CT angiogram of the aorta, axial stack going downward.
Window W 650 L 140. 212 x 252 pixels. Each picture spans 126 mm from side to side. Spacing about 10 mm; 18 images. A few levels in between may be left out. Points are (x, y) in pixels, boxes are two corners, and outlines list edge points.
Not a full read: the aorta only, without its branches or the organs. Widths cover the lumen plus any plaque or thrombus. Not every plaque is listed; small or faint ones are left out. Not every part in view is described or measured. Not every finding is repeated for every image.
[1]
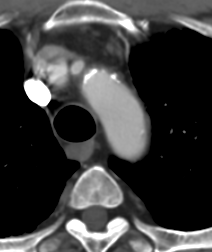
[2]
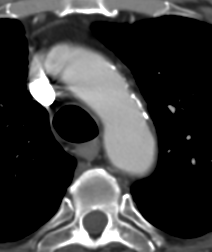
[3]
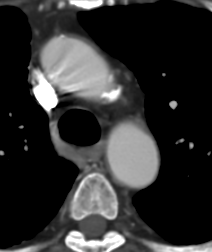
Image 1. Aortic arch (82, 68)-(143, 157): not aneurysmal, dissected or narrowed, seen along its length, about 23 mm in width. Calcified plaque: (113, 76).
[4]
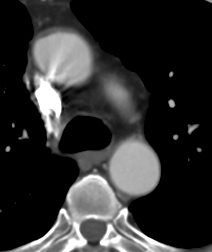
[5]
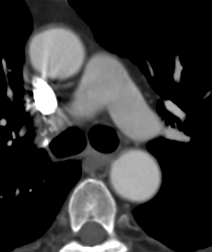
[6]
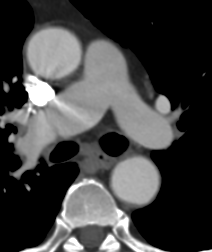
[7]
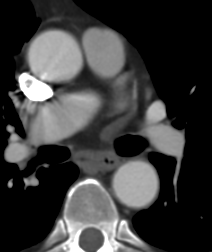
Image 4. Ascending aorta (35, 32)-(90, 83): not aneurysmal, dissected or narrowed, diameter about 32 mm. Descending aorta (110, 141)-(158, 194): mildly dilated, measuring 32 by 29 mm.
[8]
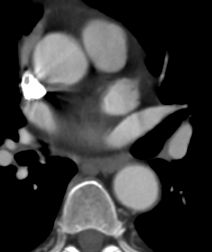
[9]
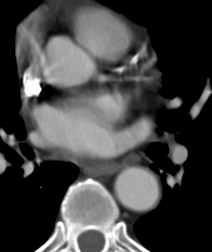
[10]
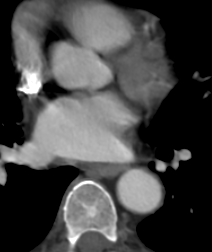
Image 8. Descending aorta (115, 166)-(157, 209): single lumen, without aneurysm or stenosis, 27 x 25 mm.
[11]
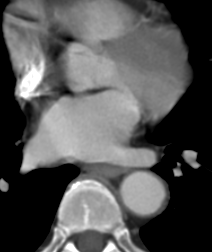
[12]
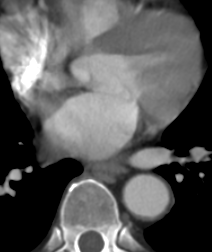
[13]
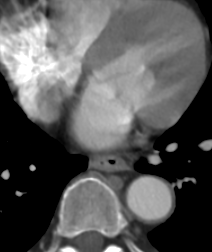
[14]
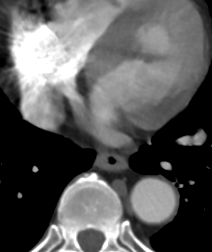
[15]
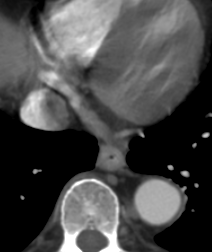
Image 15. Descending aorta (135, 180)-(183, 223): no aneurysm, dissection or stenosis, 29 x 26 mm. Non-calcified wall material: (172, 184), on the left anterior side; (181, 206), on the left side.
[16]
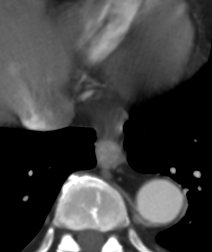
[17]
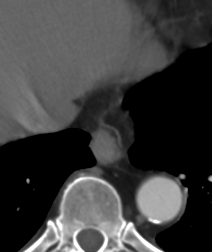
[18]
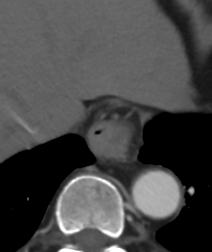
Image 18. Descending aorta (133, 171)-(181, 216): no aneurysm, dissection or stenosis, 30 x 27 mm.
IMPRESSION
Mild dilatation of the descending aorta, seen on image 4. No dissection or stenosis on these images. Atherosclerosis, with calcified plaque and non-calcified plaque or thrombus.